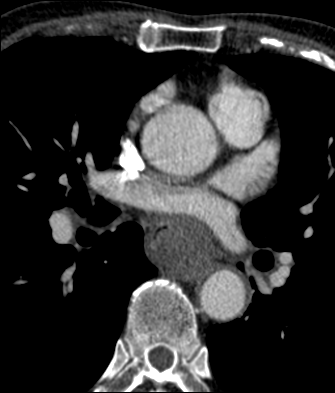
Transverse CT angiogram image through the chest.
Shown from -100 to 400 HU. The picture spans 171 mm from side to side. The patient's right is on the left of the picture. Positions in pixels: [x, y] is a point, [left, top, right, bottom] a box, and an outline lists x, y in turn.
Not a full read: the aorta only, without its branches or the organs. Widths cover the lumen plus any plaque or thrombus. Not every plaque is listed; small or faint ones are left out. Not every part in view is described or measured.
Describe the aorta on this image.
Proximal ascending aorta [143, 105, 216, 176]: slightly wide (borderline), with no dissection or stenosis, measuring 38 by 36 mm.
Descending aorta [200, 269, 249, 319]: not aneurysmal, dissected or narrowed, measuring 28 by 23 mm. Non-calcified wall material: outline [235, 270, 240, 271, 249, 282, 248, 297, 245, 296, 244, 285, 234, 273], on the left anterior side, about 60 HU.